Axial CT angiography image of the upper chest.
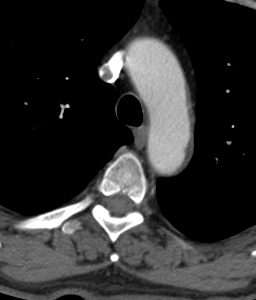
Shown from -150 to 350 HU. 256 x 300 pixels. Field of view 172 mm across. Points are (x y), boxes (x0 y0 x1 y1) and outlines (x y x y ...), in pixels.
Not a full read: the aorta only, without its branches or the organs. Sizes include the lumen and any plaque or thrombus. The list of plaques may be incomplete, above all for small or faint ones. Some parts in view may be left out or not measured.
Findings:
Aortic arch outline (141 38 156 39 161 42 175 57 182 74 190 83 193 101 193 147 186 164 174 173 159 173 150 163 147 152 147 127 150 123 149 114 130 76 123 67 122 54 134 40): not aneurysmal, dissected or narrowed, cut lengthwise, about 33 mm wide. Non-calcified plaque or thrombus: outline (186 78 190 83 193 101 193 147 186 164 181 167 186 153 185 149 191 136 191 123 188 113 189 108 187 105 185 86).
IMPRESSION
No aneurysm, dissection or stenosis here. Atherosclerosis, with non-calcified plaque or thrombus.